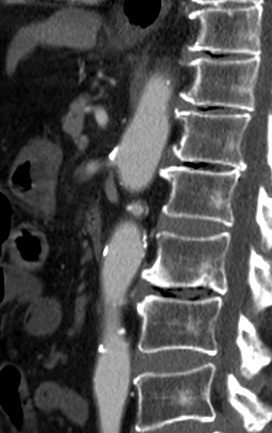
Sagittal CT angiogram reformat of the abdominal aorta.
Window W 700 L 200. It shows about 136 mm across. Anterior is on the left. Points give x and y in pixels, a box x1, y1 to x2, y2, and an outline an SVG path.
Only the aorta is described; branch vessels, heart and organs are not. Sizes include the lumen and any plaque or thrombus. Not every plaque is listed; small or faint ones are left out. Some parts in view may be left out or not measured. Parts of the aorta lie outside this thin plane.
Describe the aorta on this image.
Aorta from the diaphragm to the abdominal part outline M162 64L174 65L172 77L177 79L169 103L174 107L175 128L154 180L138 191H128L124 184L115 180L117 171L106 159L114 140L133 113L149 69L161 68Z: not aneurysmal, dissected or narrowed, greatest width here about 25 mm. Patent lumen: outline M153 76H162L170 83L166 103L168 131L164 147L160 151L150 179L139 189H131L124 184L121 170L112 161L117 157V146L133 121L146 83Z. Non-calcified plaque or thrombus: outline M130 116L133 117L132 121L120 143L115 145L114 140L119 136Z; outline M163 64L174 65L172 77L176 79L174 86L171 87V82L164 79L162 75H153L142 87L149 70L161 68Z; outline M168 104L174 108L172 114L175 116V127L172 130L168 125Z. Wall calcification: (x=112, y=154).
Abdominal aorta outline M128 202L146 207L140 222L151 244L121 308L122 339L129 357L127 393L121 410H100L94 377L106 319L100 317L103 295L96 267L102 245L114 223L126 215Z: no aneurysm, dissection or stenosis, greatest width here about 22 mm. Patent lumen: outline M109 318L115 322L118 328L117 334L127 344L129 357L127 393L120 410H101L94 388L98 359L106 351L102 343Z; outline M130 222L139 232L143 250L140 253L139 265L130 279L121 302L113 305L115 314L112 315L108 313V309L112 307L105 302L103 260L109 252L108 243L112 240L116 230L122 224Z. Non-calcified plaque or thrombus: (x=104, y=314); (x=119, y=313); (x=135, y=220). Wall calcification: (x=101, y=349); (x=105, y=251); (x=121, y=331); (x=129, y=207); (x=145, y=245).